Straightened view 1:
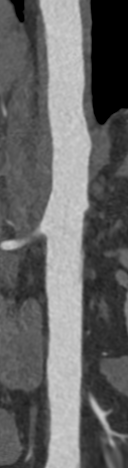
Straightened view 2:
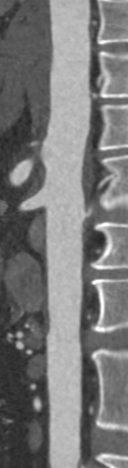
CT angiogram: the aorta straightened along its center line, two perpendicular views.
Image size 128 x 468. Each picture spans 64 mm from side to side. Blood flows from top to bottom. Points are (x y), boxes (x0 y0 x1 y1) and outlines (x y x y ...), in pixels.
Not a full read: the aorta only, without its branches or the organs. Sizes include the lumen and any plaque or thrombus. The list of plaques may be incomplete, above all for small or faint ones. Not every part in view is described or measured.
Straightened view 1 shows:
Aorta from the descending thoracic part to the diaphragm outline (40 0 88 0 91 38 87 83 94 111 91 113 90 143 39 145 42 125 38 103 41 84 37 30): non-enhancing thickening of the wall, up to about 26 mm wide on this picture. Contrast-filled lumen: outline (40 0 78 0 82 25 82 61 84 63 82 110 89 134 89 143 52 144 47 104 49 77 47 46 45 26 39 6). Wall thickening: outline (39 14 42 16 46 46 48 76 46 104 51 137 50 147 40 147 41 140 38 136 42 125 38 103 41 84 37 30); outline (79 0 88 0 91 18 89 25 91 38 88 43 90 47 89 79 87 82 84 80 83 25); outline (85 84 88 85 89 100 93 110 91 113 93 129 90 131 87 129 83 110).
Aorta from the diaphragm to the abdominal part outline (72 144 91 144 92 149 87 171 89 205 83 213 81 233 79 465 46 467 51 434 47 380 50 338 45 281 47 238 37 230 43 215 35 216 42 213 43 207 35 184 41 177 38 149): not aneurysmal, dissected or narrowed, up to about 24 mm wide on this picture. Non-calcified plaque or thrombus: (44 183), near 70 HU.
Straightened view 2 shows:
Aorta from the descending thoracic part to the diaphragm outline (38 0 90 0 92 9 88 79 92 106 91 129 87 134 91 137 40 152 42 145 36 138 40 136 41 128 37 110 41 96 36 63 39 56 37 29 40 28 36 24 41 22): non-enhancing wall thickening beside the lumen, greatest width here about 26 mm. Contrast-filled lumen: (70 77). Wall thickening: (44 53).
Aorta from the diaphragm to the abdominal part outline (88 140 87 155 92 160 87 162 91 168 81 232 82 293 78 330 80 455 77 467 51 467 46 361 46 339 50 328 47 225 45 207 38 196 43 180 39 178 41 169 36 156 52 148): single lumen, without aneurysm or stenosis, greatest width here about 24 mm. Non-calcified plaque or thrombus: (85 174).
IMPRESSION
Non-enhancing wall thickening of the descending aorta. Non-calcified plaque or thrombus.